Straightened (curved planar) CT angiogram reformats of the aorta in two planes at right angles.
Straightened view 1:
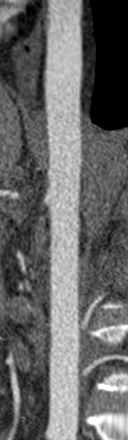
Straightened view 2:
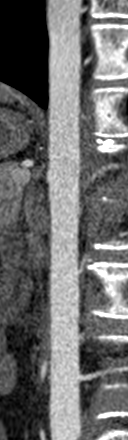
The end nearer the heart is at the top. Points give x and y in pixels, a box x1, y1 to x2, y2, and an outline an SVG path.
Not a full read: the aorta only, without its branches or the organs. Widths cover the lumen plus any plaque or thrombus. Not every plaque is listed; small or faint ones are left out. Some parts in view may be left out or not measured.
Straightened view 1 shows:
Aorta from the descending thoracic part to the abdominal part: x1=44 y1=0 x2=81 y2=439
- finding: single lumen, without aneurysm or stenosis
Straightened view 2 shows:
Aorta from the descending thoracic part to the abdominal part: x1=47 y1=0 x2=81 y2=439
- finding: not aneurysmal, dissected or narrowed
IMPRESSION
No aneurysm, dissection or stenosis here.